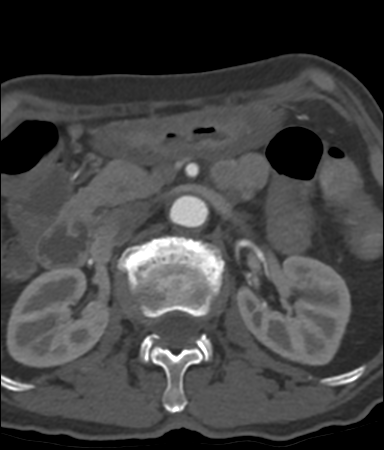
Transverse CT angiogram image through the abdomen.
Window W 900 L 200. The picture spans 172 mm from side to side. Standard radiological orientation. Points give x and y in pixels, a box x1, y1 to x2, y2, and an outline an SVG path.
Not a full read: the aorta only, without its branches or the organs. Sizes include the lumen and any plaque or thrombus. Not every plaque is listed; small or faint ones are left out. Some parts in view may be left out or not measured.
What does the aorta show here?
Abdominal aorta outline M181 197L197 198L204 204L206 215L200 224L186 225L171 218V209Z: not aneurysmal, dissected or narrowed, short axis about 13 mm (oblique cut).